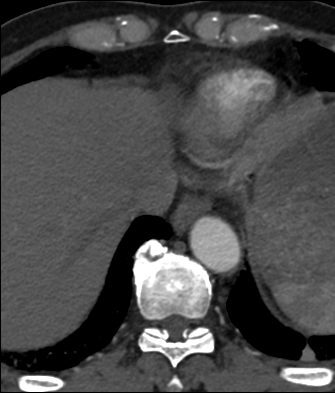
Transverse CT angiogram image through the aorta.
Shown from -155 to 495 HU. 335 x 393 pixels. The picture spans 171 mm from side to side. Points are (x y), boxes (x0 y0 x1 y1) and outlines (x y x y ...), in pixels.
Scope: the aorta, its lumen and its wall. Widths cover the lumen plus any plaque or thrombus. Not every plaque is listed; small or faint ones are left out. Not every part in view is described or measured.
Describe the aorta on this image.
Aorta outline (204 217 218 219 226 224 236 238 239 255 237 261 226 270 212 269 207 266 194 253 191 246 191 232 195 224): no aneurysm, dissection or stenosis, about 22 mm wide, cut at a slant.